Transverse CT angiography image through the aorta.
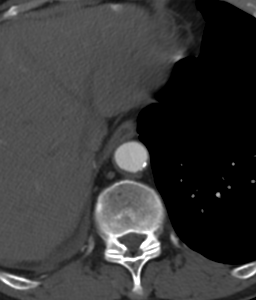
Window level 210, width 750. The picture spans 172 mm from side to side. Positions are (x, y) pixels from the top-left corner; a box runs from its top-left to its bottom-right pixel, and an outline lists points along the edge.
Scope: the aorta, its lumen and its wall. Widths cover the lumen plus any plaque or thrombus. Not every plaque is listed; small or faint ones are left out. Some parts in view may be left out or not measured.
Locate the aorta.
(114, 142)-(146, 174).
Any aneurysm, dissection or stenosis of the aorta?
Not aneurysmal, dissected or narrowed.
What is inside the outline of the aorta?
Patent lumen: about 340 HU. Wall calcification: (144, 164), along the left posterior wall.
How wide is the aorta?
About 22 mm across.